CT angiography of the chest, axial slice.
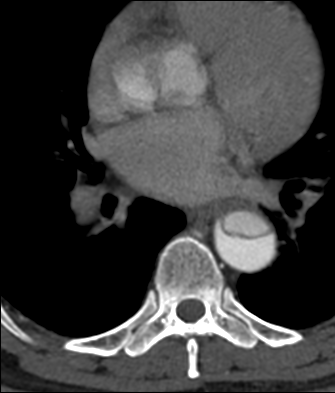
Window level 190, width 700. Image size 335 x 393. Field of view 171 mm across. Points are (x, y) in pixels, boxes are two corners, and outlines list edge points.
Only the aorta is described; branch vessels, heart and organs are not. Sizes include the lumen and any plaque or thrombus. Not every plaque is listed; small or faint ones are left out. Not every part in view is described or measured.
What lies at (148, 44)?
Non-calcified wall material in the proximal ascending aorta.
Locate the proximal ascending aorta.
(107, 31)-(209, 118).
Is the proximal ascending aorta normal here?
Dissection.
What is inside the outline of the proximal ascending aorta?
True lumen: outline (181, 42) (191, 43) (195, 48) (192, 56) (197, 60) (198, 70) (205, 74) (203, 90) (195, 96) (196, 105) (181, 104) (179, 101) (185, 96) (180, 92) (166, 102) (164, 85) (155, 73) (157, 68) (142, 60) (147, 54) (158, 53) (160, 56) (162, 50) (172, 50), on the left side. False lumen: outline (131, 58) (141, 60) (163, 85) (162, 89) (159, 87) (156, 91) (158, 97) (152, 102) (151, 110) (139, 110) (138, 108) (134, 110) (131, 105) (125, 109) (116, 100) (118, 97) (115, 92) (117, 84) (113, 76) (114, 66) (118, 62) (122, 64), on the right posterior side, about 270 HU. Non-calcified wall material: outline (150, 31) (181, 35) (190, 39) (190, 42) (187, 44) (181, 41) (172, 49) (165, 45) (159, 52) (147, 53) (141, 59) (131, 57) (124, 61) (122, 58) (112, 64) (112, 76) (116, 84) (116, 89) (112, 92) (107, 82) (107, 67) (114, 51) (119, 46), on the right anterior side; outline (159, 97) (164, 99) (161, 103) (163, 105) (172, 100) (175, 103) (187, 105) (188, 108) (173, 108) (168, 113) (156, 118) (144, 118) (135, 114) (137, 110) (151, 111) (153, 102), along the posterior wall; outline (198, 50) (201, 51) (206, 72) (202, 70) (202, 66) (198, 65) (199, 60) (193, 56), on the left side.
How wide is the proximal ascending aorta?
Short axis about 44 mm (oblique cut).
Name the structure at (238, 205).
Non-calcified wall material in the descending aorta.
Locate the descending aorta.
(214, 200)-(274, 271).
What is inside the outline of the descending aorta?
True lumen: outline (235, 211) (254, 212) (265, 222) (269, 230) (256, 236) (240, 236) (226, 231) (220, 220) (229, 212), on the anterior side. False lumen: outline (216, 222) (219, 222) (225, 233) (240, 237) (256, 237) (267, 232) (273, 233) (274, 256) (266, 265) (256, 270) (246, 271) (234, 268) (220, 257) (215, 247), on the posterior side, near 390 HU. Non-calcified wall material: (238, 205), on the anterior side.
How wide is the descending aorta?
About 29 mm wide, cut at a slant.
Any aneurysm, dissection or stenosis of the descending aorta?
Dissection.
The ascending aorta is involved: Stanford type A.